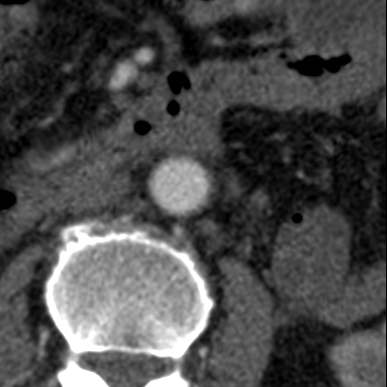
Axial CT angiogram image of the abdomen.
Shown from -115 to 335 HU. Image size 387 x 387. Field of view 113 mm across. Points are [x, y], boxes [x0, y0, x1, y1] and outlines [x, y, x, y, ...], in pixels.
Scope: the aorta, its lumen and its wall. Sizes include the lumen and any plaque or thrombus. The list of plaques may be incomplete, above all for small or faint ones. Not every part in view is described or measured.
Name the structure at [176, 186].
Patent lumen of the abdominal aorta.
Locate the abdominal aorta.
[155, 161, 206, 211].
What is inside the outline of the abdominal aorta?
Patent lumen: about 190 HU.
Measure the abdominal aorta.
Measuring 15 by 15 mm.
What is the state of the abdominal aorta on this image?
Not aneurysmal, dissected or narrowed.